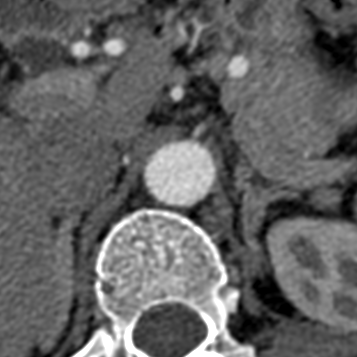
Axial CT angiogram image of the aorta.
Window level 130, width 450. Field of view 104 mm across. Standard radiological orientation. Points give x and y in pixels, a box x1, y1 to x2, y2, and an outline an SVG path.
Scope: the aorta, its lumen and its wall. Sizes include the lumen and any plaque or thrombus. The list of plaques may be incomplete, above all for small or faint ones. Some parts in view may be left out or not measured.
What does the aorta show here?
Aorta outline M183 140H194L210 152L215 179L210 189L191 205H170L149 191L144 166L163 144Z: not aneurysmal, dissected or narrowed, 21 x 19 mm. Lumen: about 250 HU.